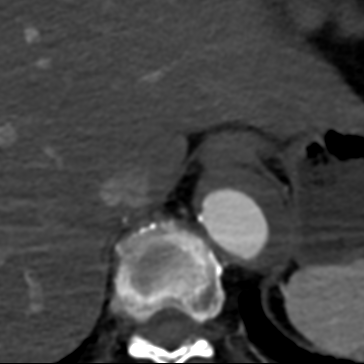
Axial CT angiogram image of the chest.
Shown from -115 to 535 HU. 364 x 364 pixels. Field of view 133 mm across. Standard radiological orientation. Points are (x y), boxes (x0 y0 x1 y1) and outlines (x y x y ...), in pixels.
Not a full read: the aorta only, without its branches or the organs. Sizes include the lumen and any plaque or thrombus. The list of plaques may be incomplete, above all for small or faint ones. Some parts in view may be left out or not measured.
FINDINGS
Descending thoracic aorta outline (220 170 256 172 264 176 282 196 288 216 288 251 275 264 263 270 247 268 227 255 205 227 194 220 197 180 205 172): non-enhancing thickening of the wall, short axis about 30 mm (oblique cut). Contrast-filled lumen: (235 222), on the right posterior side, 45% of the cross-section, about 300 HU. Wall thickening: (267 200), along the left anterior wall.
IMPRESSION
Non-enhancing wall thickening of the descending thoracic aorta.